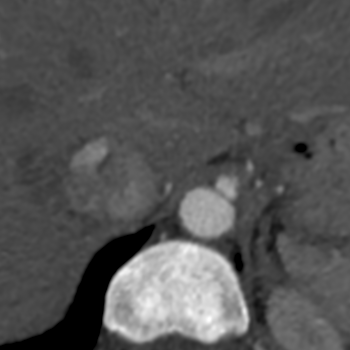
Transverse CT angiography image through the aorta.
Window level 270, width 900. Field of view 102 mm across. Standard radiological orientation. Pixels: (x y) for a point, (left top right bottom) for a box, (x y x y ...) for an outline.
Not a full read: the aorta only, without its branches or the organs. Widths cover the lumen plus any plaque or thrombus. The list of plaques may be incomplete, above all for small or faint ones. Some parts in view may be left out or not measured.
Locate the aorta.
Outline (221 178 230 178 236 184 231 225 212 237 194 235 181 218 181 202 191 190 212 190).
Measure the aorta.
Short axis about 15 mm (oblique cut).
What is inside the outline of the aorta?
Lumen: near 400 HU.
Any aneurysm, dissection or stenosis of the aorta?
Normal.